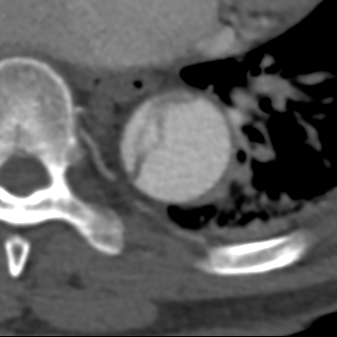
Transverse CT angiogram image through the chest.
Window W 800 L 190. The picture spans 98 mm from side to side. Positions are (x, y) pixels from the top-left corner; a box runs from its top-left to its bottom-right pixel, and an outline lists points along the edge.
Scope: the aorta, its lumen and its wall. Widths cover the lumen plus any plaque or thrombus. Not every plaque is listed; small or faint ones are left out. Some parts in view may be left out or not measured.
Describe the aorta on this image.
Descending aorta: outline (196, 100) (210, 103) (224, 119) (229, 140) (226, 164) (217, 180) (196, 196) (184, 201) (152, 196) (126, 165) (126, 126) (143, 105) (166, 107)
- finding: dissected, with a true and a false lumen
- size: about 30 mm across
- true lumen: outline (143, 105) (151, 105) (151, 115) (156, 118) (151, 147) (146, 151) (136, 148) (132, 166) (128, 167) (124, 159) (126, 126), on the right anterior side
- false lumen: outline (196, 100) (210, 103) (224, 119) (229, 140) (226, 164) (217, 180) (196, 196) (184, 201) (152, 196) (138, 184) (138, 179) (147, 163) (154, 130) (163, 129) (162, 111) (168, 105) (187, 105), about 320 HU